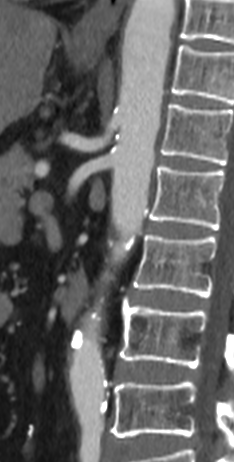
Sagittal CT angiogram reformat of the abdominal aorta.
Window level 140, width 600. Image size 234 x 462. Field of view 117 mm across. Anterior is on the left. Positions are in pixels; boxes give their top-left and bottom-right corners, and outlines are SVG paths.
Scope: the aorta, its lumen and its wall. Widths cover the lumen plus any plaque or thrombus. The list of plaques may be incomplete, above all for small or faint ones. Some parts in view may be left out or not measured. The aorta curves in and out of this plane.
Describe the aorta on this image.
Aorta from the descending thoracic part to the abdominal part outline M136 0H173V14L167 34L169 46L162 75L153 161L145 193L148 211L140 220L130 249L119 257H107L108 227L116 221L112 190L121 131L123 48Z: single lumen, without aneurysm or stenosis, up to about 22 mm wide on this picture. Non-calcified wall material: (x=114, y=234), about 50 HU. Wall calcification: (x=128, y=246); (x=146, y=211).
Abdominal aorta x1=65 y1=330 x2=108 y2=409: not aneurysmal, dissected or narrowed, greatest width here about 18 mm. Contrast-filled lumen: outline M89 332L94 333L99 360L103 365L101 368L103 401L99 409L81 407L76 404L72 391L71 369L75 359L74 352L84 343V336Z. Non-calcified wall material: (x=69, y=365). Wall calcification: (x=76, y=342); (x=104, y=406); (x=105, y=383).